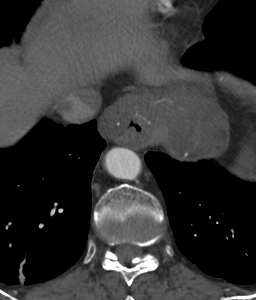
Axial CT angiography image of the chest.
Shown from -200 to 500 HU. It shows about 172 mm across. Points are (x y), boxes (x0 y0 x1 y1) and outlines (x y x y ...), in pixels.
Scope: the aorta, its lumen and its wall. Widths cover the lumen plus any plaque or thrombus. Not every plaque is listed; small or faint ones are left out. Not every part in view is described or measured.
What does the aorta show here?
Descending thoracic aorta: (106 149 139 177)
- finding: not aneurysmal, dissected or narrowed
- size: measuring 24 by 19 mm